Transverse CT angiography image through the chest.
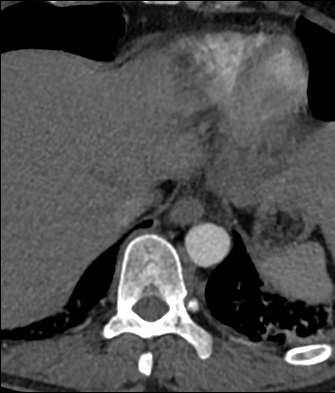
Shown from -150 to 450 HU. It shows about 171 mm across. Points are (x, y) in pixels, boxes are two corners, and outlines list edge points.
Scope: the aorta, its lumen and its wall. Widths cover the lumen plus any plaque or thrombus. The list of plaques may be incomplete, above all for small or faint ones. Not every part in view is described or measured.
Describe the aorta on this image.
Descending aorta: outline (206, 224) (220, 228) (228, 237) (228, 245) (226, 253) (218, 261) (208, 265) (199, 265) (191, 258) (187, 250) (186, 237) (194, 228)
- finding: no aneurysm, dissection or stenosis
- size: diameter about 22 mm
- lumen: near 250 HU